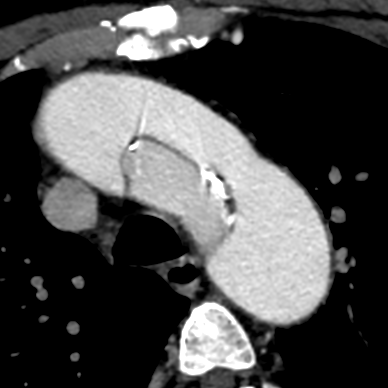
CT angiogram of the upper chest, axial slice.
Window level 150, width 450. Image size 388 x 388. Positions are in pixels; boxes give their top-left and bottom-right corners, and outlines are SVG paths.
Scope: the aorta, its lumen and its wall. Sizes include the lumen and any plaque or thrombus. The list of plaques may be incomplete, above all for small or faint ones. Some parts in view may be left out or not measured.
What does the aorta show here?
[{"segment": "aortic arch", "location": "outline M81 72H124L190 95L234 125L259 157L287 171L310 198L331 238V282L312 312L289 324L256 319L210 280L205 258L179 218L128 195H112L81 183L38 142L35 123L42 100L52 88Z", "finding": "dissection", "true lumen": "(x=160, y=176)", "false lumen": "(x=265, y=202), about 300 HU", "calcified plaque": "(x=217, y=183); (x=231, y=219)"}]